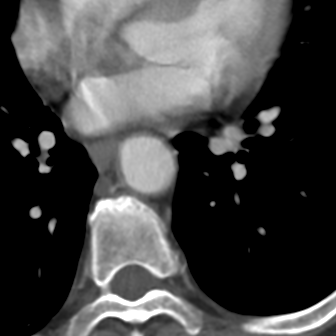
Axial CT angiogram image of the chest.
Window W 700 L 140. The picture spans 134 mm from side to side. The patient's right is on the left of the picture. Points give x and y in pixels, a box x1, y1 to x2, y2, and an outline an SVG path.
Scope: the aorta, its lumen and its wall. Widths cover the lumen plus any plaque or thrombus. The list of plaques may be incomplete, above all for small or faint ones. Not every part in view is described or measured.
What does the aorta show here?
Descending thoracic aorta x1=120 y1=137 x2=173 y2=192: single lumen, without aneurysm or stenosis, measuring 24 by 20 mm.